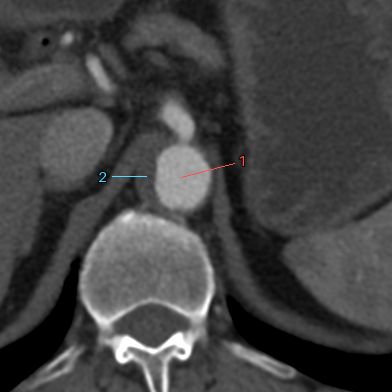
CT angiogram of the aorta, axial slice.
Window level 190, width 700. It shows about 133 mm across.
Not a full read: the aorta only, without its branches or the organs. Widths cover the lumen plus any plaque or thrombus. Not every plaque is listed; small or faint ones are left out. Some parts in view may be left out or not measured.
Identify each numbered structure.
1. Patent lumen of the aorta.
2. Non-calcified plaque or thrombus in the aorta.
No aneurysm, dissection or stenosis here. Non-calcified plaque or thrombus.